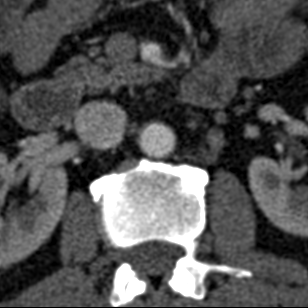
Axial CT angiography image of the abdomen.
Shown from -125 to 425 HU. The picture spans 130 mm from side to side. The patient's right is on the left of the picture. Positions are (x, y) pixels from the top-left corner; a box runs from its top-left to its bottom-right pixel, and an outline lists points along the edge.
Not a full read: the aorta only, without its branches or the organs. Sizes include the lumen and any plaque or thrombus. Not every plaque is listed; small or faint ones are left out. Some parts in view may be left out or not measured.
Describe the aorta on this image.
[{"segment": "abdominal aorta", "location": "outline (150, 124) (162, 124) (173, 134) (173, 146) (163, 156) (149, 155) (140, 144) (140, 134)", "finding": "no aneurysm, dissection or stenosis", "size": "measuring 15 by 14 mm"}]